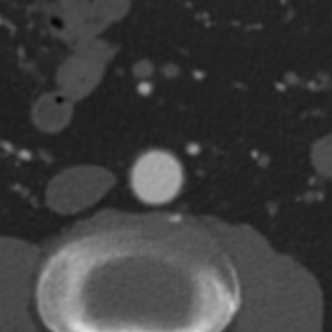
Axial CT angiogram image of the abdomen.
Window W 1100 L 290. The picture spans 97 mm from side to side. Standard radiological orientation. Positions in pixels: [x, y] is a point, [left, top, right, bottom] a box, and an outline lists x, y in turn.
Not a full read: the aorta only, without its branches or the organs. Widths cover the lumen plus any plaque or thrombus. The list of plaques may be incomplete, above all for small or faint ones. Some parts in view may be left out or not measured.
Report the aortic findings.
Abdominal aorta [131, 152, 180, 202]: single lumen, without aneurysm or stenosis, 16 x 15 mm.